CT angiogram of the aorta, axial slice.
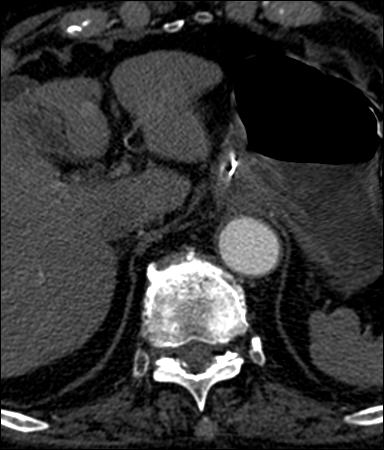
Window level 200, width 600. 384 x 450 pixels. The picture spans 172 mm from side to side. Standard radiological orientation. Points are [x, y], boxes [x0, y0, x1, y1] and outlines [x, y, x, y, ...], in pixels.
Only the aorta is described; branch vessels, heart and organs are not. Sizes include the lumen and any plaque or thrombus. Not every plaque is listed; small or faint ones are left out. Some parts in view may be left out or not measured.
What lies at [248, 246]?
Contrast-filled lumen of the aorta.
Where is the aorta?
[215, 213, 282, 278].
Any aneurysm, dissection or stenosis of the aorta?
Mild dilatation; no dissection or stenosis.
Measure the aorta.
About 30 mm across.
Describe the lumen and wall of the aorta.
Contrast-filled lumen: [248, 246]. Non-calcified wall material: [270, 224], along the left anterior wall.